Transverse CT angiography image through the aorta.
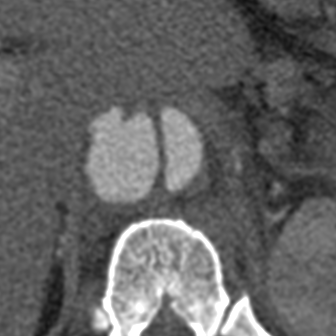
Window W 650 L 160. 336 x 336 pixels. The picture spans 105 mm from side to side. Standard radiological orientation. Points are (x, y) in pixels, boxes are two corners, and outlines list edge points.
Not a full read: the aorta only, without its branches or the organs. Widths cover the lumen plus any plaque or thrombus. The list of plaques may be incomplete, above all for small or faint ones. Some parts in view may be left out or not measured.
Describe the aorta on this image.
Aorta: outline (127, 95) (158, 95) (172, 101) (186, 112) (199, 134) (201, 158) (193, 181) (181, 195) (158, 210) (132, 210) (104, 199) (95, 190) (86, 170) (88, 130) (104, 108)
- finding: dissection
- size: diameter about 36 mm
- true lumen: outline (166, 108) (186, 117) (199, 134) (201, 145) (197, 171) (172, 191) (166, 186) (168, 156) (161, 119), on the left side
- false lumen: outline (112, 108) (121, 112) (123, 123) (142, 113) (152, 123) (158, 165) (148, 192) (134, 201) (104, 199) (95, 190) (86, 170) (97, 130) (93, 121), along the right wall, about 240 HU
- non-calcified plaque or thrombus: (153, 107)